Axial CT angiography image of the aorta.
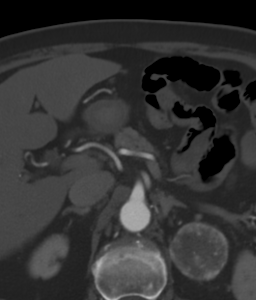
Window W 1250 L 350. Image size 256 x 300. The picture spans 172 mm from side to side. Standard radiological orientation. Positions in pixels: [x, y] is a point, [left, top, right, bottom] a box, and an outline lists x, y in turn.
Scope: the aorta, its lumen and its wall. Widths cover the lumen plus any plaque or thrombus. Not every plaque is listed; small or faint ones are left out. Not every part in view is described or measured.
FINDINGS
Aorta outline [127, 200, 143, 201, 149, 209, 149, 222, 138, 232, 128, 230, 120, 221, 120, 209]: single lumen, without aneurysm or stenosis, diameter about 22 mm. Patent lumen: near 540 HU.
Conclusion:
No aneurysm, dissection or stenosis here.